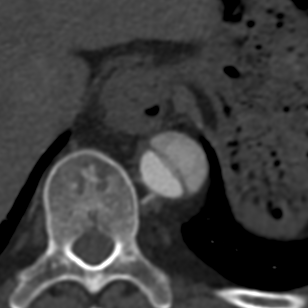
Axial CT angiogram image of the chest.
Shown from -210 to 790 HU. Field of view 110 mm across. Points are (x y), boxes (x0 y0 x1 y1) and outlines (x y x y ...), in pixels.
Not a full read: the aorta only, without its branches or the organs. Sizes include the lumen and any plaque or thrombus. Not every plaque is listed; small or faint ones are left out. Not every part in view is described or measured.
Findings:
Descending thoracic aorta (141 134 205 196): dissection, with two lumens, measuring 24 by 23 mm. True lumen: (158 177), on the right posterior side, near 430 HU. False lumen: (184 156), on the left anterior side, near 310 HU.
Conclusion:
Dissection of the descending thoracic aorta.